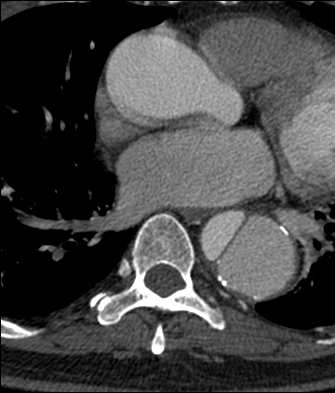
Axial CT angiography image of the chest.
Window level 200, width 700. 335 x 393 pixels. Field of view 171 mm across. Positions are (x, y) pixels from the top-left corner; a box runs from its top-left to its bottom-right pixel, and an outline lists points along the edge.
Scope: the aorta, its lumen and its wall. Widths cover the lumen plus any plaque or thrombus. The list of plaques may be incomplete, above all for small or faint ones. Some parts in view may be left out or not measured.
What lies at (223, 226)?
True lumen of the descending aorta.
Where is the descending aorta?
(200, 210)-(299, 299).
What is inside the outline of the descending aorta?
True lumen: outline (230, 210) (242, 211) (244, 220) (218, 258) (209, 260) (204, 254) (200, 241) (203, 228) (215, 215), along the right anterior wall, about 290 HU. False lumen: outline (258, 216) (264, 216) (266, 219) (268, 217) (287, 234) (294, 248) (292, 263) (295, 266) (292, 277) (280, 290) (266, 296) (255, 294) (249, 296) (228, 287) (227, 281) (219, 274) (217, 266) (238, 231) (247, 221), about 220 HU. Non-calcified wall material: (212, 264), on the right side; (289, 284), on the left posterior side; (297, 261), on the left side. Calcified plaque: (224, 283), along the right posterior wall; (282, 228), along the left anterior wall.
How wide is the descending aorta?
Measuring 54 by 43 mm.
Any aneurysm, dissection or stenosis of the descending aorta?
Dissected and aneurysmal.